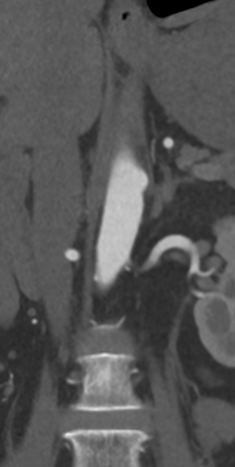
Coronal CT angiography reformat of the abdominal aorta.
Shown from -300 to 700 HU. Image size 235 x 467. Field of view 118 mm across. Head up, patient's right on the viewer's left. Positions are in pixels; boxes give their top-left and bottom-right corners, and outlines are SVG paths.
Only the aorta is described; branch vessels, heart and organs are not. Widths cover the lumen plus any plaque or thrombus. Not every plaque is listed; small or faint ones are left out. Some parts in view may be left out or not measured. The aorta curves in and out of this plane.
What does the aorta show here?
Abdominal aorta outline M120 153H127L131 156L135 164L145 173L148 181L142 192L143 205L140 221L129 251V260L125 263L126 267H121L107 285H101L96 280L97 241L101 231L112 166Z: no aneurysm, dissection or stenosis, up to about 19 mm wide on this picture.